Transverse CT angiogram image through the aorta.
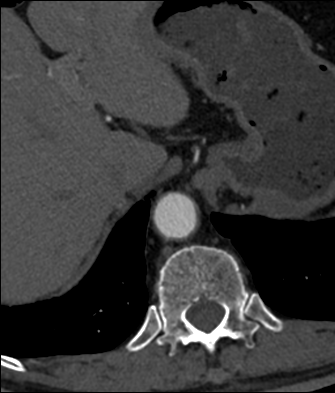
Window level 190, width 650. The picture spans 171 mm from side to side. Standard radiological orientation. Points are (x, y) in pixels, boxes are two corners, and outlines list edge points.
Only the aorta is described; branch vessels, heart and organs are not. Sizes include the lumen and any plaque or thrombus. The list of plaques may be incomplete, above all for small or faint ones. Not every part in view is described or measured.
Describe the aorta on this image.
Aorta: (155, 193)-(195, 237)
- finding: no aneurysm, dissection or stenosis
- size: 23 x 21 mm